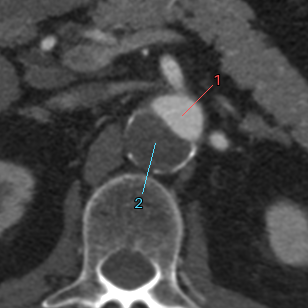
CT angiography of the aorta, axial slice.
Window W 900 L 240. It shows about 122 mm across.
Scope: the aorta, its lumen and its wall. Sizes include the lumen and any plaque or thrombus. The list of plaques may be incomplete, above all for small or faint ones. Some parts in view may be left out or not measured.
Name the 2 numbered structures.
1. True lumen of the aorta.
2. False lumen of the aorta.
Dissection of the aorta.